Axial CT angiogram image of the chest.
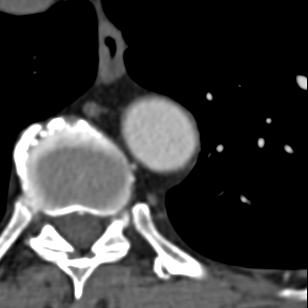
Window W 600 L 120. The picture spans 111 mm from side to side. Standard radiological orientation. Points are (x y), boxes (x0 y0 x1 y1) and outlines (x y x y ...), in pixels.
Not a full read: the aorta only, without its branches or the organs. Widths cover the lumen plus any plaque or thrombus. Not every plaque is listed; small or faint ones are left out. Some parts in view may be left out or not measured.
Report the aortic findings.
Descending aorta (124 100 194 169): no aneurysm, dissection or stenosis, about 23 mm wide, cut at a slant. Patent lumen: about 240 HU.